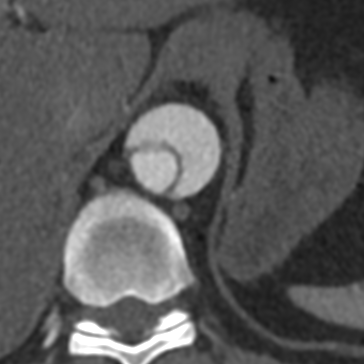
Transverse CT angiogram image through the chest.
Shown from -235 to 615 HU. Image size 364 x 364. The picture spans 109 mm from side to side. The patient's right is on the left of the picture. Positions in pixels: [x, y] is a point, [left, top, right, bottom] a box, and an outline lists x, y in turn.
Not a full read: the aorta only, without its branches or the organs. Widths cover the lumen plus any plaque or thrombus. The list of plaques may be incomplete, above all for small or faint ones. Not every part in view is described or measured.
Findings:
Descending aorta [129, 105, 217, 194]: dissection, with two lumens, measuring 27 by 27 mm. True lumen: outline [152, 145, 175, 157, 175, 177, 163, 191, 145, 187, 131, 164, 136, 152], on the right posterior side. False lumen: [187, 132], on the left anterior side, about 340 HU.
Impression:
Dissection of the descending aorta.